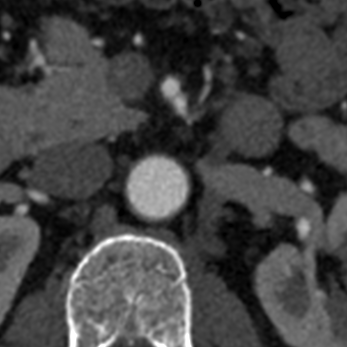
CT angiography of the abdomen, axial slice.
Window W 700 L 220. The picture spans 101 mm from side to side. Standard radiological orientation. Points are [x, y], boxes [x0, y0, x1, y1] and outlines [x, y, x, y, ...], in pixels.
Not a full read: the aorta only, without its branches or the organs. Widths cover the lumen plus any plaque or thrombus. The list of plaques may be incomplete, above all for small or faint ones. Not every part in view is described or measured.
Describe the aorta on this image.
[{"segment": "abdominal aorta", "location": "outline [151, 159, 171, 161, 186, 180, 186, 197, 162, 216, 142, 211, 130, 197, 132, 173]", "finding": "not aneurysmal, dissected or narrowed", "size": "about 17 mm across"}]